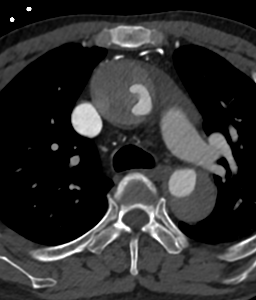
Axial CT angiography image of the chest.
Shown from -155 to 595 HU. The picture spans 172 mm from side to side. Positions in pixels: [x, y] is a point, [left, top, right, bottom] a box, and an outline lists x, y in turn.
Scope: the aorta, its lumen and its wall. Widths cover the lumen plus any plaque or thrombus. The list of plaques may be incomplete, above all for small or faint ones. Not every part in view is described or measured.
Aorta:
Ascending aorta outline [115, 58, 129, 58, 137, 61, 148, 71, 153, 82, 154, 102, 151, 110, 142, 120, 131, 125, 119, 125, 108, 120, 96, 107, 91, 96, 91, 82, 94, 74, 104, 63]: dissection, with two lumens, 46 x 42 mm. True lumen: outline [136, 83, 146, 86, 151, 104, 148, 113, 139, 116, 136, 116, 131, 111, 138, 100, 129, 90, 130, 86], on the left posterior side. False lumen: [111, 87], around most of the circumference, near 90 HU.
Descending aorta outline [181, 167, 193, 167, 200, 170, 214, 185, 214, 203, 210, 210, 200, 218, 185, 219, 178, 216, 172, 210, 166, 198, 166, 180, 174, 170]: dissected, with a true and a false lumen, 37 x 33 mm. True lumen: [182, 183], on the right anterior side. False lumen: [197, 203], along the left posterior wall, about 80 HU.
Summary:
Dissection of the ascending aorta and descending aorta. Stanford type A dissection, since it involves the ascending aorta.